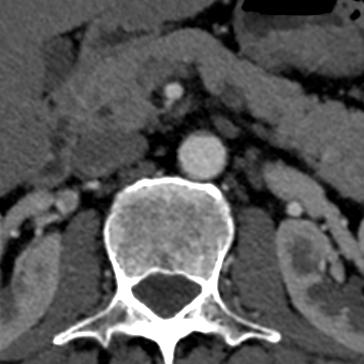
Axial CT angiography image of the abdomen.
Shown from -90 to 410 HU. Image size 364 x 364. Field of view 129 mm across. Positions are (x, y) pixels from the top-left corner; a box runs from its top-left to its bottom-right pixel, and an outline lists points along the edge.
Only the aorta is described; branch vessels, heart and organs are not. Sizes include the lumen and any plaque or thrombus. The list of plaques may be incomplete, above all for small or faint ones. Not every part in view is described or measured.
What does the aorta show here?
[{"segment": "abdominal aorta", "location": "outline (193, 132) (209, 132) (222, 147) (222, 163) (209, 176) (189, 172) (180, 159) (184, 141)", "finding": "not aneurysmal, dissected or narrowed", "size": "measuring 16 by 15 mm", "patent lumen": "near 240 HU"}]